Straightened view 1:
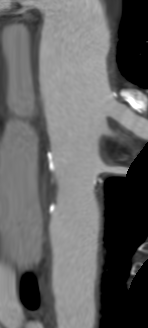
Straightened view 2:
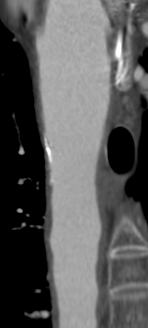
Straightened (curved planar) CT angiogram reformats of the aorta in two planes at right angles.
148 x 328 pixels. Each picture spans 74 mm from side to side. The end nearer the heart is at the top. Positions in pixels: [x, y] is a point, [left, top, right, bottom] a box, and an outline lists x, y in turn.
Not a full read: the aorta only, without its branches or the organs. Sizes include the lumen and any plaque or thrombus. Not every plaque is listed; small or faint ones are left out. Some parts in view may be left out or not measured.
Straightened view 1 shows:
Aorta from the ascending part to the descending thoracic part [24, 0, 119, 327]: borderline in width in the ascending part, below aneurysm size; no dissection or stenosis, up to about 37 mm wide on this picture. Non-calcified wall material: [47, 218]; [110, 61]; [112, 83]. Calcified plaque: [51, 165]; [52, 208]; [94, 181]; [114, 94].
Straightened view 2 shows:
Aorta from the ascending part to the descending thoracic part [34, 0, 111, 327]: borderline calibre in the ascending part; not dissected or narrowed, greatest width here about 36 mm. Non-calcified wall material: [48, 227]; [56, 318]. Calcified plaque: [48, 150].
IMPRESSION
Borderline calibre of the ascending aorta. Atherosclerosis, with calcified and non-calcified wall material.